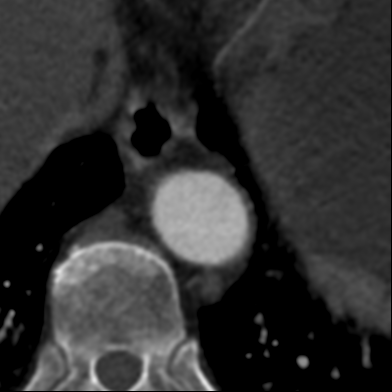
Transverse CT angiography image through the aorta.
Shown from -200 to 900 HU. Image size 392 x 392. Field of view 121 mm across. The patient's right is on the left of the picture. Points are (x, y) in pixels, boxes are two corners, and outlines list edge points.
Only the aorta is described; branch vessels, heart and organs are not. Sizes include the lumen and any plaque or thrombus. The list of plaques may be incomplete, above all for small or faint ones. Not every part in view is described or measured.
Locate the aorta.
Outline (183, 172) (216, 174) (241, 195) (247, 216) (243, 247) (218, 265) (181, 258) (155, 228) (152, 208) (159, 185) (166, 176).
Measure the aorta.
Diameter about 29 mm.
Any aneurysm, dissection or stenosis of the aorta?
No aneurysm, dissection or stenosis.
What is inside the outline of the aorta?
Lumen: about 530 HU.